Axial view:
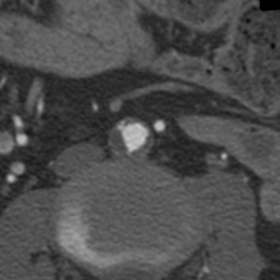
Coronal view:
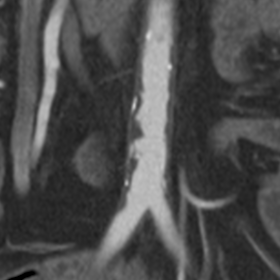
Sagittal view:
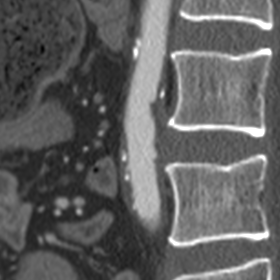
CT angiography close-ups of the aorta: axial, coronal and sagittal.
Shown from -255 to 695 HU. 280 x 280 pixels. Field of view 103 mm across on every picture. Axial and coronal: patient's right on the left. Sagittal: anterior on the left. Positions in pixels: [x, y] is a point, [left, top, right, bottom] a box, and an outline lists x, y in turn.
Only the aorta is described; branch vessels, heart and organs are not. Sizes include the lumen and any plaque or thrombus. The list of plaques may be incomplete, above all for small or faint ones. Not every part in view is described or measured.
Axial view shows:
Abdominal aorta outline [124, 119, 139, 119, 150, 130, 150, 145, 138, 157, 124, 157, 113, 146, 114, 127]: narrowed lumen (stenosis), measuring 15 by 14 mm. Lumen: outline [135, 123, 146, 130, 146, 135, 135, 149, 130, 150, 125, 143, 123, 128], taking 35% of the vessel's area. Non-calcified plaque or thrombus: outline [115, 127, 122, 129, 129, 152, 135, 150, 147, 135, 150, 136, 148, 149, 138, 157, 120, 155, 113, 146], on the posterior side, about 40 HU.
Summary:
Stenosis of the abdominal aorta.